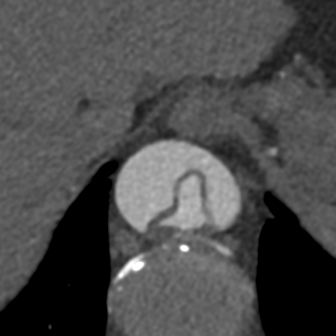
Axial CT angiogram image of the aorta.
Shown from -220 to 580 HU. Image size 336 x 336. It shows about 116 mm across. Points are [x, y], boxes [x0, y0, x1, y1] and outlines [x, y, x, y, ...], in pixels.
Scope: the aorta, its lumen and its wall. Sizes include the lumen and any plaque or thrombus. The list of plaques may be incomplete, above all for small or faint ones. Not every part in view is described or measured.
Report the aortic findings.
Aorta outline [158, 142, 183, 142, 200, 148, 228, 172, 238, 191, 238, 209, 224, 227, 201, 234, 160, 238, 137, 229, 125, 217, 117, 203, 119, 176, 133, 156]: dissection, with two lumens, about 33 mm wide, cut at a slant. True lumen: outline [191, 175, 199, 181, 205, 220, 198, 227, 189, 229, 166, 225, 167, 218, 183, 211, 179, 206, 179, 189], on the left posterior side. False lumen: [143, 187], near 290 HU. Non-calcified wall material: [156, 229], on the posterior side; [207, 226], on the left posterior side.